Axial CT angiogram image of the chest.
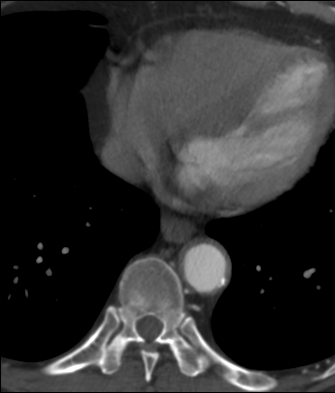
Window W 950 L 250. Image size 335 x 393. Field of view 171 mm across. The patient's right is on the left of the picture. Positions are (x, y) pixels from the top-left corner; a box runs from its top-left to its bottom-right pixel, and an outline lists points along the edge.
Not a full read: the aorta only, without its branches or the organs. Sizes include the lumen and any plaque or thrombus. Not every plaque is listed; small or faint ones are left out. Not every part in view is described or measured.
FINDINGS
Descending aorta (185, 244)-(226, 291): no aneurysm, dissection or stenosis, measuring 25 by 22 mm. Calcified plaque: (222, 281), along the left posterior wall.
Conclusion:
No aneurysm, dissection or stenosis here. Aortic wall calcification.